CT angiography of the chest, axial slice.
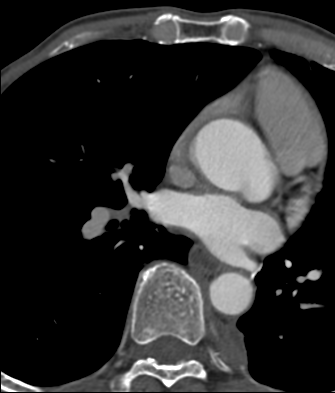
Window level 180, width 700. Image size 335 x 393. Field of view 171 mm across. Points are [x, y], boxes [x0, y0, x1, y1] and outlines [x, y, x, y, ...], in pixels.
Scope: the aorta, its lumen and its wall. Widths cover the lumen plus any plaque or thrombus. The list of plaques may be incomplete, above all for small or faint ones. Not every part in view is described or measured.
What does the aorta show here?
Ascending aorta [195, 119, 271, 199]: not aneurysmal, dissected or narrowed, short axis about 32 mm (oblique cut).
Descending aorta [211, 274, 251, 313]: no aneurysm, dissection or stenosis, about 21 mm across.